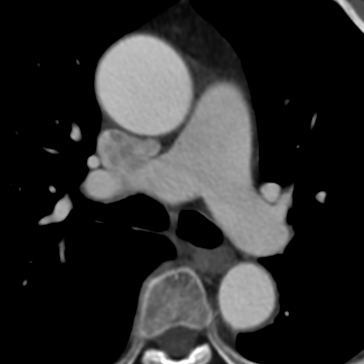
CT angiogram of the chest, axial slice.
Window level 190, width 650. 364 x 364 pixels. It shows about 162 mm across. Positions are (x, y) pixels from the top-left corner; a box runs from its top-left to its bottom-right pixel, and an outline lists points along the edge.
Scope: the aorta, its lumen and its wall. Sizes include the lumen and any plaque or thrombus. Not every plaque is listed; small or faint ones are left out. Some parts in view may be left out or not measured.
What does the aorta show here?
[{"segment": "ascending aorta", "location": "(98, 36)-(190, 134)", "finding": "mild dilatation", "size": "about 43 mm across"},
{"segment": "descending thoracic aorta", "location": "(220, 265)-(273, 327)", "finding": "not aneurysmal, dissected or narrowed", "size": "measuring 28 by 24 mm", "contrast-filled lumen": "about 300 HU"}]